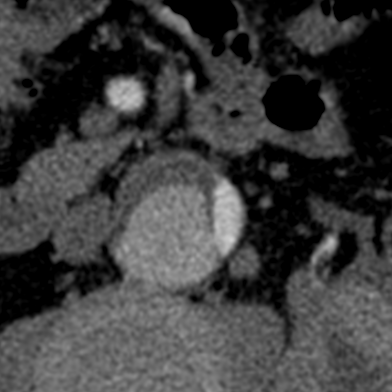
CT angiography of the abdomen, axial slice.
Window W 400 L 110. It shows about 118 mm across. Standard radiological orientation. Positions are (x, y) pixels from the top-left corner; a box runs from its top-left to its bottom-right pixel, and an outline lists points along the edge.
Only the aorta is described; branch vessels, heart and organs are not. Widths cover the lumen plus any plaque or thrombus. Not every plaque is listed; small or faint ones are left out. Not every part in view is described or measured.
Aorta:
Abdominal aorta (114, 153)-(242, 292): dissection, with two lumens, about 40 mm across. True lumen: (226, 214), on the left side. False lumen: outline (179, 184) (194, 186) (202, 194) (200, 207) (204, 210) (207, 232) (214, 241) (209, 247) (215, 265) (199, 281) (177, 288) (168, 288) (159, 281) (150, 288) (116, 258) (116, 247) (121, 244) (134, 209) (159, 186) (175, 188), along the posterior wall, near 110 HU. Non-calcified plaque or thrombus: outline (161, 153) (192, 155) (214, 170) (211, 213) (205, 213) (205, 195) (196, 189) (195, 183) (159, 185) (133, 209) (116, 242) (114, 200) (118, 187) (139, 162), along the anterior wall, about 30 HU.
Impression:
Dissection of the abdominal aorta.